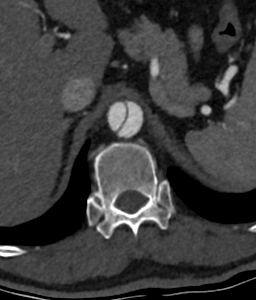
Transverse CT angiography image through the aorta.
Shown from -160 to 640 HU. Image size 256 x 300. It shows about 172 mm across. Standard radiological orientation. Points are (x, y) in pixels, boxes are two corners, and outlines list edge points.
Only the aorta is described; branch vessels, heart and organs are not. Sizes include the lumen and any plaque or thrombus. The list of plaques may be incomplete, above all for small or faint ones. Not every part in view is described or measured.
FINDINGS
Aorta outline (125, 101) (134, 102) (142, 111) (141, 125) (139, 129) (129, 137) (119, 136) (111, 128) (108, 122) (108, 111) (110, 106) (115, 102): dissection, with two lumens, 25 x 24 mm. True lumen: outline (125, 101) (128, 102) (128, 111) (126, 112) (128, 115) (117, 131) (114, 131) (108, 122) (108, 111) (110, 106) (115, 102), along the right anterior wall, about 400 HU. False lumen: outline (128, 103) (137, 104) (140, 107) (142, 111) (142, 122) (139, 129) (134, 134) (129, 137) (124, 137) (119, 136) (117, 132) (129, 115), on the left posterior side, about 400 HU.
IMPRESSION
Dissection of the aorta.